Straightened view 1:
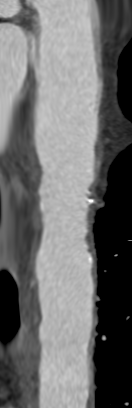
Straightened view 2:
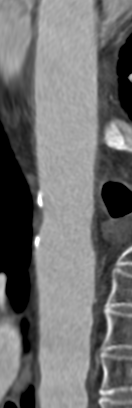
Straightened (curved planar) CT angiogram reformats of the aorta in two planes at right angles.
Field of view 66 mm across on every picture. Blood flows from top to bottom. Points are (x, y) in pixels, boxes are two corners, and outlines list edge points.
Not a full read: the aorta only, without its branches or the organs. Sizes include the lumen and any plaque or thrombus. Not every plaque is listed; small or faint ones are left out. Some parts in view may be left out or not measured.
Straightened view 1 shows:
Aorta from the ascending part to the descending thoracic part (28, 0)-(105, 407): not aneurysmal, dissected or narrowed, greatest width here about 30 mm. Non-calcified wall material: outline (89, 205) (93, 206) (89, 229) (95, 249) (94, 255) (87, 251) (88, 245) (84, 240) (88, 230) (85, 216); outline (94, 174) (98, 177) (95, 192) (92, 193) (88, 188) (94, 179); outline (96, 138) (105, 144) (97, 160) (94, 158) (93, 150). Wall calcification: (89, 259); (90, 201).
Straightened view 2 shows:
Aorta from the ascending part to the descending thoracic part (33, 0)-(100, 407): no aneurysm, dissection or stenosis, up to about 30 mm wide on this picture. Non-calcified wall material: (89, 386); (94, 234). Wall calcification: (37, 240); (39, 201).
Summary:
No aneurysm, dissection or stenosis here. Atherosclerosis, with calcified and non-calcified wall material.